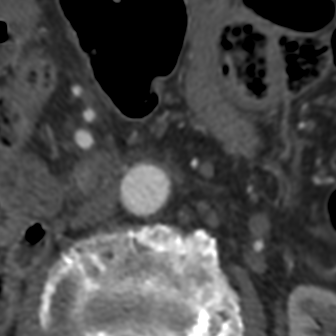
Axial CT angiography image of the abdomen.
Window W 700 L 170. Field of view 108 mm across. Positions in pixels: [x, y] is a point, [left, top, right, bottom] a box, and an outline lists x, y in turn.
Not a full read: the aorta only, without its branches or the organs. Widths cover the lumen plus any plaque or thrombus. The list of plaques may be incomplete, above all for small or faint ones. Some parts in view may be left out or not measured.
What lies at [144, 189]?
Lumen of the abdominal aorta.
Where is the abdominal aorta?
[123, 165, 168, 212].
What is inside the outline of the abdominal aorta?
Lumen: about 290 HU.
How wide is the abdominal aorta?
Diameter about 15 mm.
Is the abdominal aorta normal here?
Not aneurysmal, dissected or narrowed.